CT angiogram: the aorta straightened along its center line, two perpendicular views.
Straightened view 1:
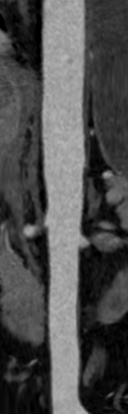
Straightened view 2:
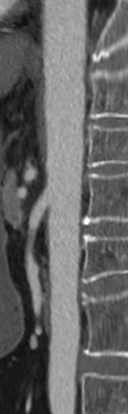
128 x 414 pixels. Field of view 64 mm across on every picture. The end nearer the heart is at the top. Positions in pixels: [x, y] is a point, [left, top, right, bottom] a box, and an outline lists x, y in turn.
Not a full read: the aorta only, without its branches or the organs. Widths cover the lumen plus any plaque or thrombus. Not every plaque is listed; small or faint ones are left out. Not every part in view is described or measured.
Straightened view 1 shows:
Aorta from the descending thoracic part to the abdominal part outline [44, 0, 84, 0, 85, 6, 81, 102, 85, 165, 79, 223, 82, 238, 77, 252, 76, 342, 79, 362, 77, 398, 87, 413, 53, 413, 52, 408, 52, 353, 48, 327, 51, 266, 46, 225, 48, 189, 40, 138, 43, 133]: not aneurysmal, dissected or narrowed, up to about 20 mm wide on this picture.
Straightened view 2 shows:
Aorta from the descending thoracic part to the abdominal part outline [43, 0, 86, 1, 76, 290, 80, 320, 74, 372, 74, 413, 52, 413, 48, 386, 52, 330, 49, 211, 44, 194, 48, 173, 45, 168, 47, 159, 43, 157, 46, 86]: single lumen, without aneurysm or stenosis, up to about 22 mm wide on this picture.
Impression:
No aneurysm, dissection or stenosis here.